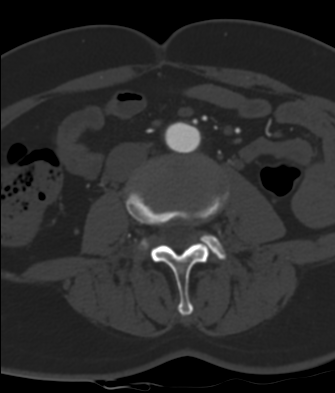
Axial CT angiogram image of the abdomen.
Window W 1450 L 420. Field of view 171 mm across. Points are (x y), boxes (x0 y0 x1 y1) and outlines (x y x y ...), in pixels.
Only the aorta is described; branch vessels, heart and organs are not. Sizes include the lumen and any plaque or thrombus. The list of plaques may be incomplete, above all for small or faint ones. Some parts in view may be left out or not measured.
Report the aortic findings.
[{"segment": "abdominal aorta", "location": "(165 122 199 152)", "finding": "single lumen, without aneurysm or stenosis", "size": "19 x 16 mm"}]